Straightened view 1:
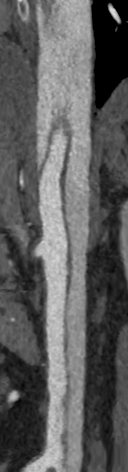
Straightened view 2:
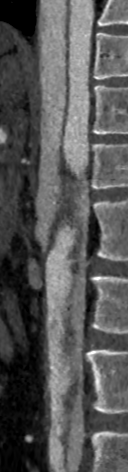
Straightened (curved planar) CT angiogram reformats of the aorta in two planes at right angles.
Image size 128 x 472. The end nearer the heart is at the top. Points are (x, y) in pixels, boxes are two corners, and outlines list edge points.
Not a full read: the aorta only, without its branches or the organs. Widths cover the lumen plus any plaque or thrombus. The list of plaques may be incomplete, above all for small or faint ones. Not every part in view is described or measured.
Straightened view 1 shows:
Aorta from the descending thoracic part to the abdominal part (26, 0)-(91, 471): dissection, with two lumens. True lumen: outline (60, 128) (66, 137) (58, 184) (68, 273) (62, 320) (66, 384) (61, 406) (66, 422) (59, 437) (64, 456) (59, 470) (35, 471) (26, 466) (45, 452) (50, 405) (48, 284) (43, 257) (35, 250) (44, 232) (39, 180) (53, 133). False lumen: outline (56, 0) (89, 0) (90, 8) (78, 471) (68, 471) (67, 463) (75, 390) (66, 314) (73, 251) (65, 205) (72, 134) (65, 108) (51, 111) (44, 158) (37, 160) (42, 52) (36, 13) (42, 9) (43, 27) (57, 33) (50, 22) (58, 15) (52, 12) (59, 10) (52, 5), about 330 HU.
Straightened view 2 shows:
Aorta from the descending thoracic part to the abdominal part (36, 0)-(93, 471): dissection. True lumen: (57, 284); (76, 130). False lumen: (53, 54); (75, 443). Non-calcified wall material: (47, 372); (47, 429).
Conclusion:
Dissection of the descending thoracic aorta and abdominal aorta.